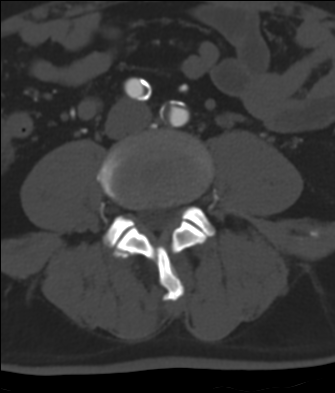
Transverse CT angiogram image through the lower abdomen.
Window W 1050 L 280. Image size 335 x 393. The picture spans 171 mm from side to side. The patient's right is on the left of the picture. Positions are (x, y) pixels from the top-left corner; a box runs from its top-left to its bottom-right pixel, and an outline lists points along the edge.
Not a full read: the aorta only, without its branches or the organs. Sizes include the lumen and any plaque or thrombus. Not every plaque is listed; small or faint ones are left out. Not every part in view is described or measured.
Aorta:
Left iliac artery outline (172, 101) (184, 101) (189, 106) (188, 118) (178, 126) (166, 123) (160, 118) (160, 110): single lumen, without aneurysm or stenosis, short axis about 13 mm (oblique cut). Patent lumen: (178, 116), about 420 HU. Non-calcified wall material: outline (169, 104) (171, 110) (169, 122) (166, 123) (164, 109), on the right side.
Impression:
No aneurysm, dissection or stenosis here. Atherosclerosis, with non-calcified plaque or thrombus.